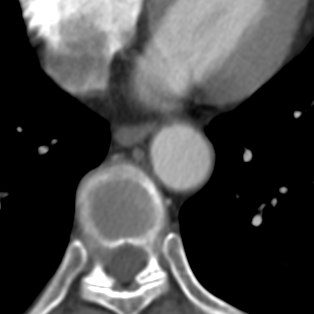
CT angiogram of the chest, axial slice.
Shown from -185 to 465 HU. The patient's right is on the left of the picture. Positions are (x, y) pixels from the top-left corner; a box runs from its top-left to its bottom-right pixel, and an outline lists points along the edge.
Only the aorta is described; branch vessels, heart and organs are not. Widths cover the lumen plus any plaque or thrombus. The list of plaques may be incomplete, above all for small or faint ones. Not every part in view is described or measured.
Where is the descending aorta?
(151, 123)-(210, 189).
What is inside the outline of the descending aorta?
Lumen: near 250 HU.
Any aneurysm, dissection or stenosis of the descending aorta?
Single lumen, without aneurysm or stenosis.